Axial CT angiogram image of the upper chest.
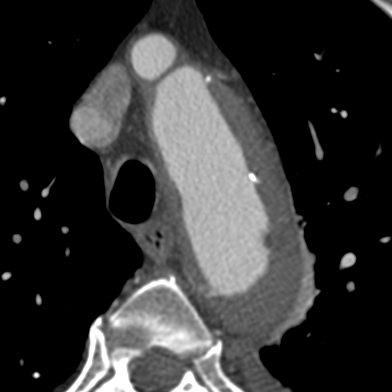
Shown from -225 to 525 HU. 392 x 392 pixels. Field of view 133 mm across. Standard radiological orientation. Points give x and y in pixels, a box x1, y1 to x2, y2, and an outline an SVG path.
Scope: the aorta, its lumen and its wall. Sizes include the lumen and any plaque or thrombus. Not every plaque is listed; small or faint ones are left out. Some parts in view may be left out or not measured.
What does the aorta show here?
Aortic arch outline M150 35L164 37L238 95L277 165L297 246L299 286L289 314L269 330L243 332L229 328L211 316L193 292L180 251L176 219L150 152L144 124V96L130 67L132 43Z: dissection, seen along its length, about 38 mm in width. True lumen: outline M182 67L200 73L202 87L208 90L242 150L248 178L267 218L261 233V244L267 250L265 271L242 292H215L201 270L187 232L182 196L168 172L152 128L156 87Z. False lumen: outline M157 76L162 80L155 87V104L149 113H145L144 96L138 81L153 80Z; outline M179 53L188 55L193 63L167 73L166 69L176 61Z; (x=265, y=303).